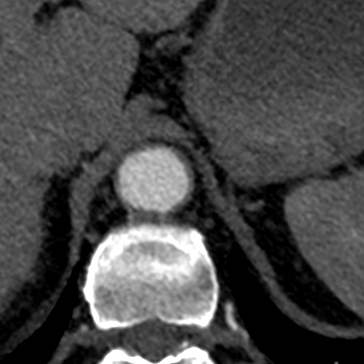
CT angiogram of the aorta, axial slice.
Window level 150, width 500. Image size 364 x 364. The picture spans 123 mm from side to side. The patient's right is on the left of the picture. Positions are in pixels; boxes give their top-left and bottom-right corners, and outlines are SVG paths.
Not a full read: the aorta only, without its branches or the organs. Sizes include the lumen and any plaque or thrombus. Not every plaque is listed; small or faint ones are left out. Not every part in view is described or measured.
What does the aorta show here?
Aorta outline M148 150H168L182 164L186 190L170 208L134 206L122 195V166Z: not aneurysmal, dissected or narrowed, measuring 23 by 20 mm.